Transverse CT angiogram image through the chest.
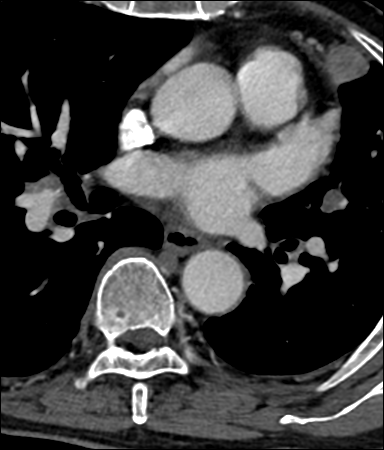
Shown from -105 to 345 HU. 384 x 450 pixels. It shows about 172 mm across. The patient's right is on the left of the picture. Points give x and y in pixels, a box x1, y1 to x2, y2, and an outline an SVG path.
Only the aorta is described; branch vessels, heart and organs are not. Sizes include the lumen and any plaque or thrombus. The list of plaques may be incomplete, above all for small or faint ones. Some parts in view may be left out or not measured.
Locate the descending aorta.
x1=183 y1=249 x2=248 y2=314.
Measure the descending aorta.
Measuring 30 by 29 mm.
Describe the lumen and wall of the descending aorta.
Lumen: near 200 HU. Non-calcified wall material: outline M237 262H240L248 272V285L245 290H242V275Z, on the left side.
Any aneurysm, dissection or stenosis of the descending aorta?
No aneurysm, dissection or stenosis.